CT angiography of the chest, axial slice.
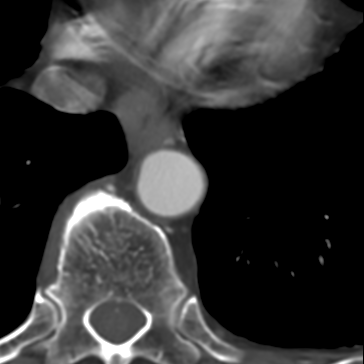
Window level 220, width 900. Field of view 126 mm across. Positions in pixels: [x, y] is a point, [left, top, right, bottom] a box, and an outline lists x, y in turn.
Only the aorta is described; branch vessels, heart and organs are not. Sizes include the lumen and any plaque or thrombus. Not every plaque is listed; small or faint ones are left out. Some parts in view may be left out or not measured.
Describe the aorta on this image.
[{"segment": "descending aorta", "location": "[140, 151, 201, 214]", "finding": "no aneurysm, dissection or stenosis", "size": "diameter about 22 mm"}]